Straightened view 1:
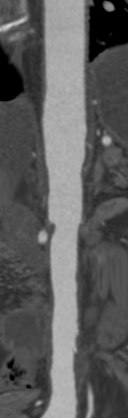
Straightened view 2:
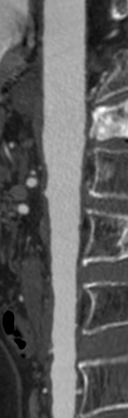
CT angiography: the aorta straightened along its center line, two perpendicular views.
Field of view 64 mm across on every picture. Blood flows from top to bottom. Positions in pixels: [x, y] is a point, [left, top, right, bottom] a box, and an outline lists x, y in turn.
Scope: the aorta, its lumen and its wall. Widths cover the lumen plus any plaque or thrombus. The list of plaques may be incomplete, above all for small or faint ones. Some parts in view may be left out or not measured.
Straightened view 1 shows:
Aorta from the descending thoracic part to the abdominal part [41, 0, 86, 417]: not aneurysmal, dissected or narrowed, up to about 22 mm wide on this picture. Non-calcified plaque or thrombus: [78, 368].
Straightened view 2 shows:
Aorta from the descending thoracic part to the abdominal part [42, 0, 86, 417]: single lumen, without aneurysm or stenosis, up to about 21 mm wide on this picture.
Summary:
No aneurysm, dissection or stenosis here. Atherosclerosis, with non-calcified plaque or thrombus.